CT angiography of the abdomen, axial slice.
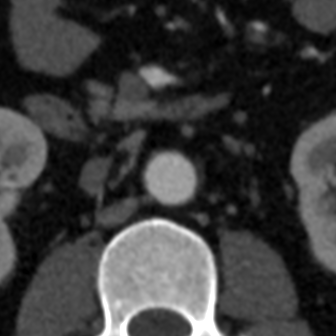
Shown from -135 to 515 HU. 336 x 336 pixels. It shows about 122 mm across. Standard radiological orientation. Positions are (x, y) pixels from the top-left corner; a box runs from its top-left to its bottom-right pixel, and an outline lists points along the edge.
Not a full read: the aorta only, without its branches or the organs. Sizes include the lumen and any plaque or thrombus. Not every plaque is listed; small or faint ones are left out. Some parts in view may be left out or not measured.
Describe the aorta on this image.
Abdominal aorta: outline (163, 154) (182, 158) (192, 170) (192, 191) (184, 199) (163, 201) (148, 188) (148, 168)
- finding: normal
- size: about 17 mm across